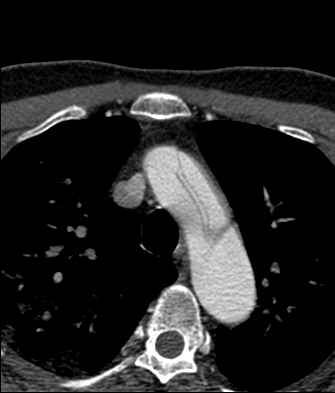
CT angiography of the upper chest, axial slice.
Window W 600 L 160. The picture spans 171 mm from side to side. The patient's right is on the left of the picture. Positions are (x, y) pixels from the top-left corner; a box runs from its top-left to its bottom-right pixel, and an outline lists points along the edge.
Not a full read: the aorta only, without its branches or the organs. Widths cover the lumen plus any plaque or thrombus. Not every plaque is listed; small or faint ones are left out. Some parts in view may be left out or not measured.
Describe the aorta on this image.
Aortic arch outline (156, 147) (173, 147) (193, 159) (203, 170) (223, 203) (231, 226) (240, 238) (253, 276) (253, 306) (241, 320) (223, 321) (218, 319) (204, 308) (194, 290) (191, 282) (189, 251) (181, 220) (156, 198) (144, 170) (145, 156): dissection, seen along its length, about 31 mm in width. True lumen: (207, 202). False lumen: (222, 275), near 320 HU.